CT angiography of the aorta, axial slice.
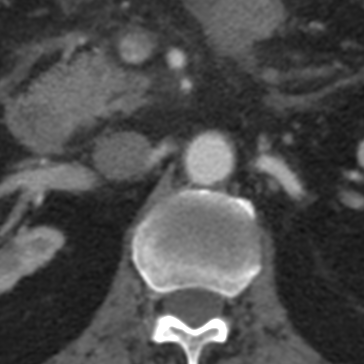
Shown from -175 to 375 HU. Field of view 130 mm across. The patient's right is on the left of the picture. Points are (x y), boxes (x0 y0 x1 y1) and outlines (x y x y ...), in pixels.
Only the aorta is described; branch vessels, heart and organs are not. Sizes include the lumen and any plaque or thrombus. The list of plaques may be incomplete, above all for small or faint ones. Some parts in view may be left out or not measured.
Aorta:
Aorta outline (201 136 220 138 230 154 230 170 211 184 197 182 188 171 189 148): no aneurysm, dissection or stenosis, 17 x 15 mm.
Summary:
No aneurysm, dissection or stenosis here.